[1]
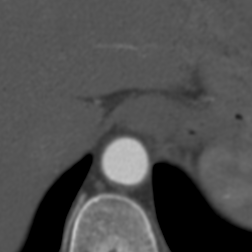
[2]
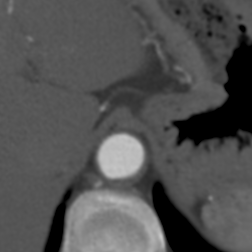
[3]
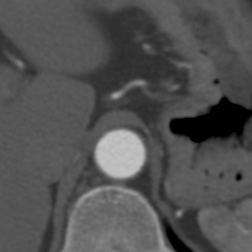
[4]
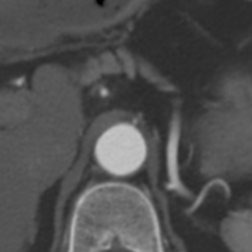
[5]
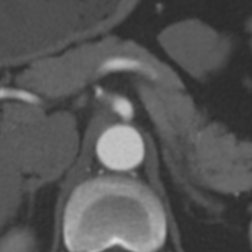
Axial CT angiogram series of the aorta from top to bottom.
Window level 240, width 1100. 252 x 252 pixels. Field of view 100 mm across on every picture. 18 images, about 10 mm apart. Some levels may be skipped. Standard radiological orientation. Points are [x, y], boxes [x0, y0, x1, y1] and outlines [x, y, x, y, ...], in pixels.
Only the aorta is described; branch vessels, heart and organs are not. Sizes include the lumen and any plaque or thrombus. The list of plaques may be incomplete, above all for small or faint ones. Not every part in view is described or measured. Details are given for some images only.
Image 1. Aorta outline [118, 138, 137, 140, 147, 153, 147, 172, 137, 184, 111, 181, 102, 170, 102, 154]: no aneurysm, dissection or stenosis, about 19 mm across.
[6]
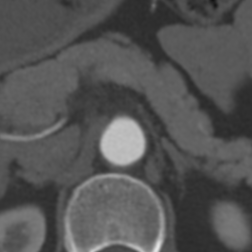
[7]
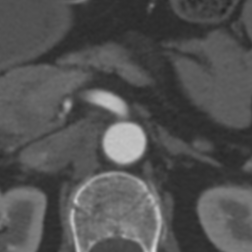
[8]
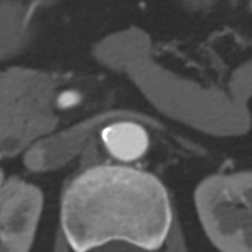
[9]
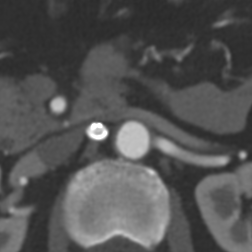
Image 7. Abdominal aorta outline [119, 121, 136, 124, 145, 136, 144, 151, 126, 164, 112, 160, 102, 146, 104, 133]: single lumen, without aneurysm or stenosis, 18 x 17 mm.
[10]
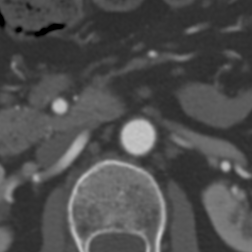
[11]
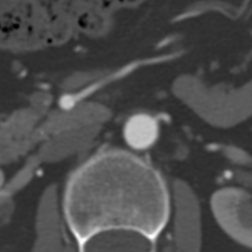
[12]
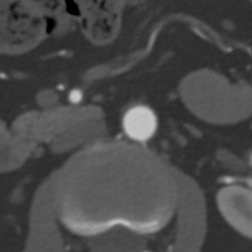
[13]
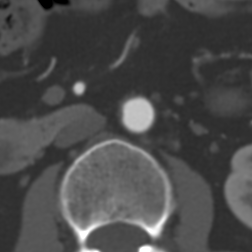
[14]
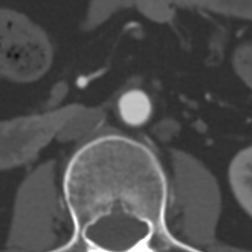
Image 10. Abdominal aorta outline [133, 119, 145, 119, 154, 128, 154, 143, 143, 154, 132, 154, 121, 143, 121, 131]: no aneurysm, dissection or stenosis, 15 x 14 mm.
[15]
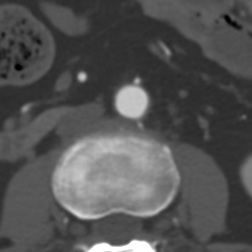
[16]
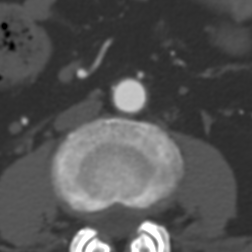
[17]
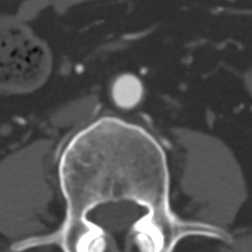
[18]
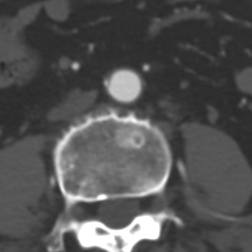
Image 18. Abdominal aorta outline [118, 70, 130, 70, 139, 78, 140, 89, 133, 100, 116, 100, 109, 93, 107, 83]: not aneurysmal, dissected or narrowed, diameter about 13 mm.
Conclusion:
No aneurysm, dissection or stenosis on these images. Atherosclerosis, with calcified and non-calcified wall material.